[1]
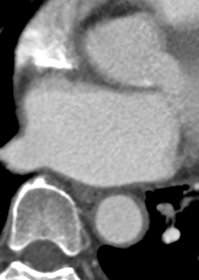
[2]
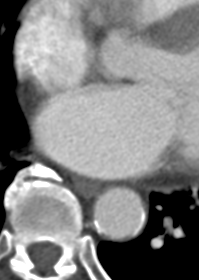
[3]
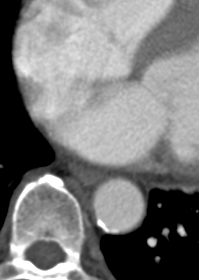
CT angiography of the aorta, axial stack going downward.
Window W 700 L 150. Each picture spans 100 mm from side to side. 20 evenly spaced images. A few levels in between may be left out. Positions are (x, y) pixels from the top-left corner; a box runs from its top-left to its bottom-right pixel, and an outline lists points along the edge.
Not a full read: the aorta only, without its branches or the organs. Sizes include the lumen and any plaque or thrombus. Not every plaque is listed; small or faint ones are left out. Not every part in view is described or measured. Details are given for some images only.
Image 1. Descending aorta outline (111, 196) (128, 197) (139, 209) (142, 218) (140, 230) (127, 242) (109, 242) (96, 227) (97, 209) (104, 199): no aneurysm, dissection or stenosis, diameter about 24 mm.
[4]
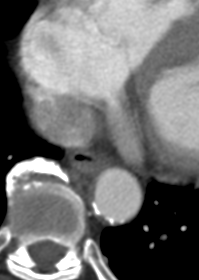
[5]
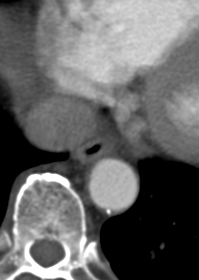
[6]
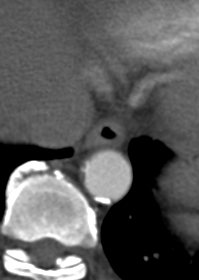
Image 5. Aorta outline (102, 160) (118, 160) (126, 164) (135, 177) (136, 191) (132, 201) (115, 212) (101, 210) (93, 200) (89, 189) (92, 171): single lumen, without aneurysm or stenosis, measuring 27 by 24 mm. Wall calcification: (108, 211), along the posterior wall.
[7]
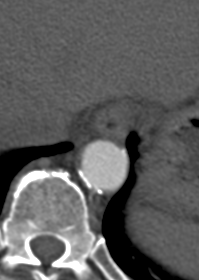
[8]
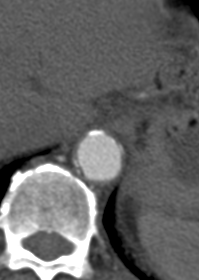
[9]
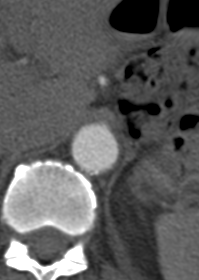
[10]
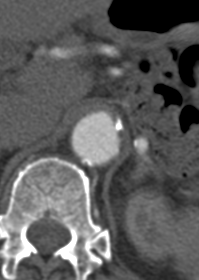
Image 7. Aorta outline (97, 141) (119, 145) (126, 154) (124, 177) (112, 190) (96, 191) (88, 188) (77, 174) (76, 155) (79, 149) (83, 145): not aneurysmal, dissected or narrowed, about 26 mm across. Lumen: (104, 164). Non-calcified plaque or thrombus: (79, 155), on the right anterior side. Wall calcification: (99, 191), on the right posterior side.
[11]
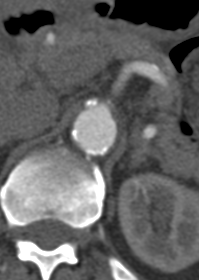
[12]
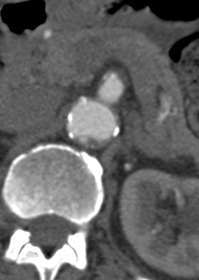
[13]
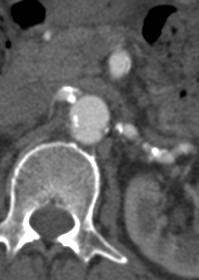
Image 13. Abdominal aorta outline (75, 96) (95, 96) (106, 106) (107, 130) (95, 142) (84, 143) (73, 136) (71, 101): single lumen, without aneurysm or stenosis, short axis about 19 mm (oblique cut). Lumen: (93, 112). Wall calcification: (72, 99), on the right anterior side; (75, 118), along the right wall.
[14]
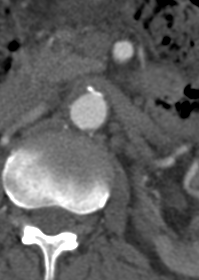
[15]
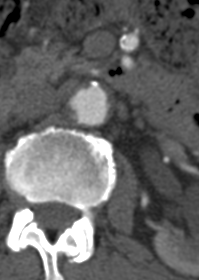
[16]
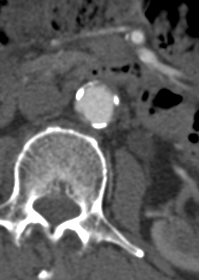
Image 14. Abdominal aorta outline (85, 87) (93, 87) (101, 91) (107, 104) (104, 118) (95, 128) (80, 128) (67, 112) (69, 99): single lumen, without aneurysm or stenosis, measuring 21 by 20 mm. Lumen: (88, 110). Wall calcification: (90, 89), along the left anterior wall.
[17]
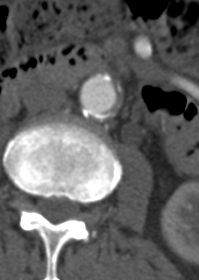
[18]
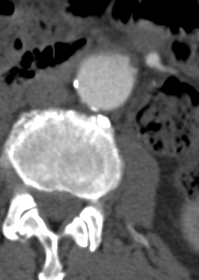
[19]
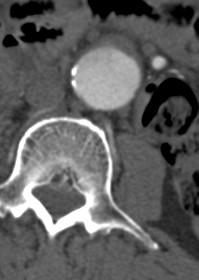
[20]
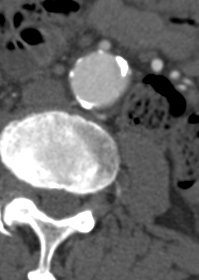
Image 20. Abdominal aorta outline (98, 49) (104, 49) (110, 55) (121, 55) (130, 68) (130, 75) (122, 91) (112, 102) (93, 108) (84, 108) (73, 96) (71, 71) (79, 57) (86, 57): aneurysmal, measuring 32 by 27 mm. Lumen: (98, 78). Wall calcification: (79, 61), along the right anterior wall; (86, 105), on the right posterior side; (120, 60), along the left anterior wall.
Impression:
Aneurysm of the abdominal aorta, seen from images 18 to 20, widest on image 19 (short axis about 33 mm). Mild dilatation of the aorta, seen on image 10. Calcified and non-calcified wall material.